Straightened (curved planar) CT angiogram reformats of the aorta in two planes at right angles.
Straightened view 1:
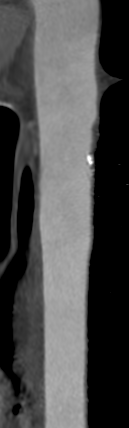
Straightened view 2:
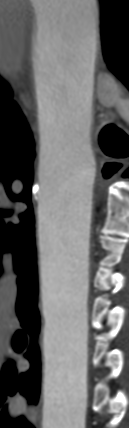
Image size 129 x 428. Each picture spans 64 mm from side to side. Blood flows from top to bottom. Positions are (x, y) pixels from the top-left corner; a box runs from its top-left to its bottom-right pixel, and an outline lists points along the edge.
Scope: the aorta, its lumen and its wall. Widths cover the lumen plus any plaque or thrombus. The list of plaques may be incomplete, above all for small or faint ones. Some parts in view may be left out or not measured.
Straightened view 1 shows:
Aorta from the ascending part to the descending thoracic part (33, 0)-(96, 427): no aneurysm, dissection or stenosis, greatest width here about 30 mm. Calcified plaque: (89, 158).
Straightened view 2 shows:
Aorta from the ascending part to the descending thoracic part (32, 0)-(96, 427): single lumen, without aneurysm or stenosis, up to about 30 mm wide on this picture. Calcified plaque: (35, 188).
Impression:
No aneurysm, dissection or stenosis here. Atherosclerosis, with calcified plaque.